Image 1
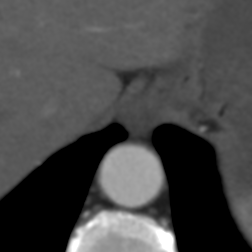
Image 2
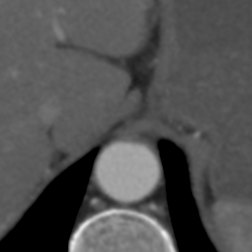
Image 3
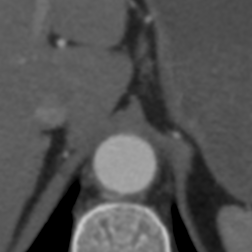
CT angiogram of the aorta, axial stack going downward.
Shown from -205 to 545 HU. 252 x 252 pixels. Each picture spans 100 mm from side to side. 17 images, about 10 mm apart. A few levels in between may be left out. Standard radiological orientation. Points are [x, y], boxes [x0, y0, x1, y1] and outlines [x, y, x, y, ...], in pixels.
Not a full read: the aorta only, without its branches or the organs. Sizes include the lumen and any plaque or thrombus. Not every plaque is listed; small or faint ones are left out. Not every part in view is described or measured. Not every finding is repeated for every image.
Image 2. Aorta [96, 144, 158, 200]: no aneurysm, dissection or stenosis, diameter about 24 mm.
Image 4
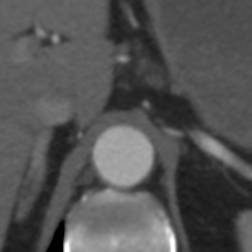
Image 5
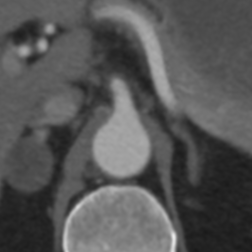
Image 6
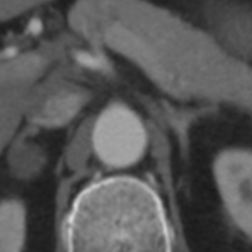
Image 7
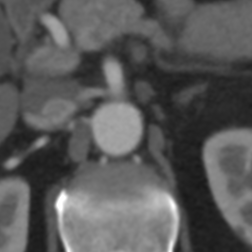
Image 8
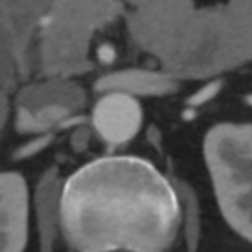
Image 7. Abdominal aorta [93, 103, 139, 153]: single lumen, without aneurysm or stenosis, measuring 20 by 19 mm.
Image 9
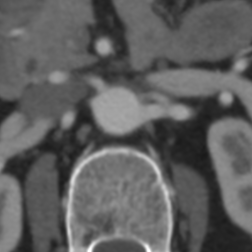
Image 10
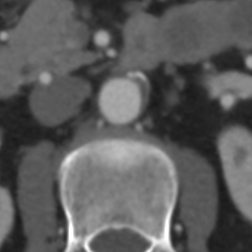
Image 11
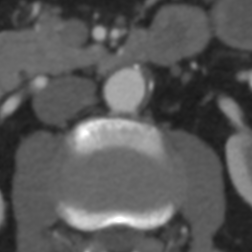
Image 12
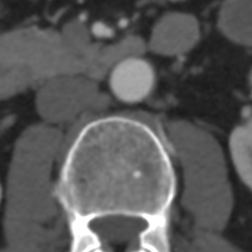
Image 10. Abdominal aorta [100, 68, 148, 122]: not aneurysmal, dissected or narrowed, short axis about 18 mm (oblique cut). Lumen: [120, 100], on the right posterior side. Non-calcified wall material: [120, 76], on the anterior side; [144, 91], along the left wall.
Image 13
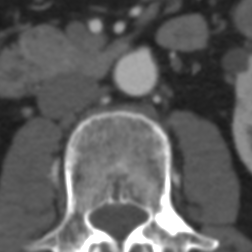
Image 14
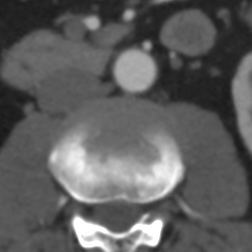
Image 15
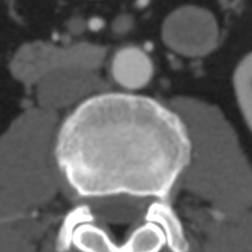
Image 13. Abdominal aorta [117, 53, 155, 94]: not aneurysmal, dissected or narrowed, diameter about 16 mm.
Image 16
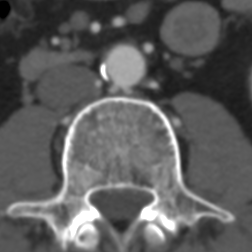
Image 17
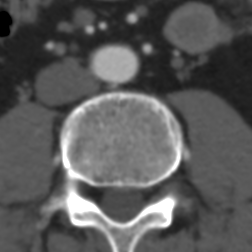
Image 17. Abdominal aorta [93, 47, 136, 82]: no aneurysm, dissection or stenosis, measuring 18 by 14 mm.
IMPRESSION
No aneurysm, dissection or stenosis on these images. Atherosclerosis, with calcified and non-calcified wall material.